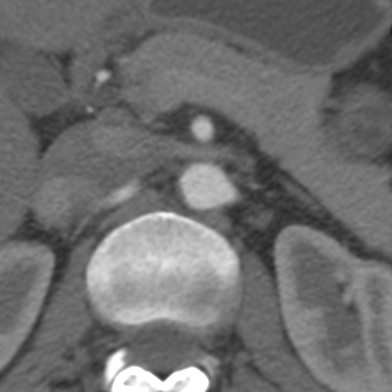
Axial CT angiography image of the abdomen.
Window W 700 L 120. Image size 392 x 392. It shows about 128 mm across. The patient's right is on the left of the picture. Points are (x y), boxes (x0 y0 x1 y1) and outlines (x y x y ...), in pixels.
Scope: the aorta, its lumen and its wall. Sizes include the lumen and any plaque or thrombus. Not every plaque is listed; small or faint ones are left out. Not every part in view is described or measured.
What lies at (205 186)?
Contrast-filled lumen of the abdominal aorta.
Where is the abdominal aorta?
Outline (188 162 211 162 219 166 234 181 238 197 225 208 188 208 177 197 175 189 175 175).
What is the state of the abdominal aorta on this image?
Not aneurysmal, dissected or narrowed.
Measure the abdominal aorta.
Short axis about 16 mm (oblique cut).
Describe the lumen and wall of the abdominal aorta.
Contrast-filled lumen: (205 186), about 270 HU. Non-calcified wall material: (181 196), on the right side.